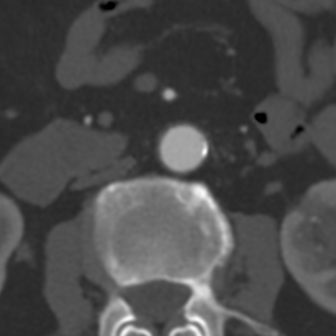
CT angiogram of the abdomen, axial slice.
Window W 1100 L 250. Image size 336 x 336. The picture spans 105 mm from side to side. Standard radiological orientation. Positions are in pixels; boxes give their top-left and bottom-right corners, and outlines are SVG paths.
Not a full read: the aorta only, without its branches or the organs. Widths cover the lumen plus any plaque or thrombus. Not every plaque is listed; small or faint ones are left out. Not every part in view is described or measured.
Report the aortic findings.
Abdominal aorta: x1=155 y1=122 x2=208 y2=174
- finding: not aneurysmal, dissected or narrowed
- size: 18 x 16 mm
- contrast-filled lumen: outline M175 126H193L204 135L199 139L197 152L201 161L184 172L171 170L159 156V142Z, near 410 HU
- calcified plaque: (x=204, y=151), on the left side